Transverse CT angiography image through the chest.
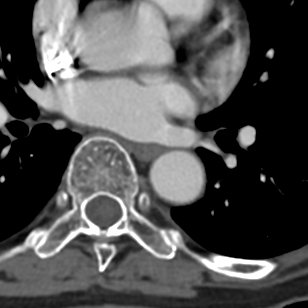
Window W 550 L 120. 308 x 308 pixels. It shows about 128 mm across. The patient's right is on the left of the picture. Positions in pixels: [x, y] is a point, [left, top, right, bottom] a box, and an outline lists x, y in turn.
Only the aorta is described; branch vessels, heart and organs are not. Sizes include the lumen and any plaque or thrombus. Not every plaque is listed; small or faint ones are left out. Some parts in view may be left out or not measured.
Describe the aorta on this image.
Descending thoracic aorta: [150, 150, 202, 201]
- finding: not aneurysmal, dissected or narrowed
- size: about 22 mm across